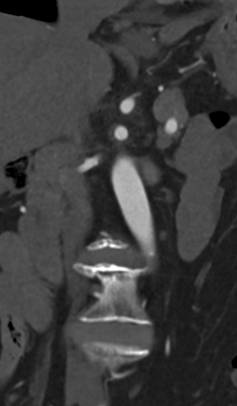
Coronal CT angiogram reformat of the abdominal aorta.
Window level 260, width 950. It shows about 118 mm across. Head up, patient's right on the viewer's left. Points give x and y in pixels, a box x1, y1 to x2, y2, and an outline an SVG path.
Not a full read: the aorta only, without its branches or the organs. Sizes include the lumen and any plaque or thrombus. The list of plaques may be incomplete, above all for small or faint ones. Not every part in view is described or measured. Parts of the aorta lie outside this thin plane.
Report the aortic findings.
Abdominal aorta: outline M119 161H129L139 177L149 212L150 245H144L137 237L126 219L115 191L113 174Z
- finding: single lumen, without aneurysm or stenosis
- size: greatest width here about 13 mm